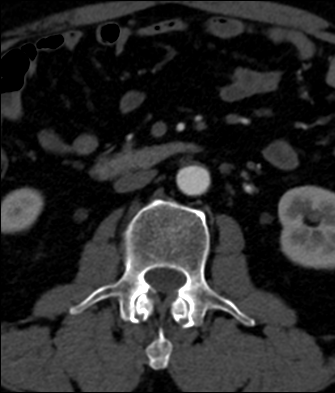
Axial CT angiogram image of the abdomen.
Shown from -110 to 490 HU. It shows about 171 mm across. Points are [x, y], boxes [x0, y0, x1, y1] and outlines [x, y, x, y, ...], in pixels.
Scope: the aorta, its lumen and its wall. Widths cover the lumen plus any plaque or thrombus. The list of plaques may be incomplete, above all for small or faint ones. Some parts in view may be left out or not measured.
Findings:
Abdominal aorta [178, 162, 207, 193]: not aneurysmal, dissected or narrowed, measuring 17 by 15 mm.
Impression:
No aneurysm, dissection or stenosis here.